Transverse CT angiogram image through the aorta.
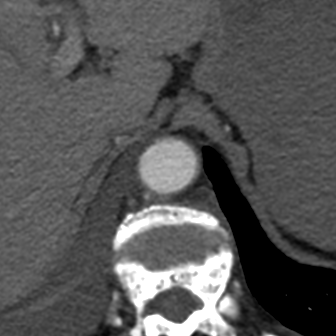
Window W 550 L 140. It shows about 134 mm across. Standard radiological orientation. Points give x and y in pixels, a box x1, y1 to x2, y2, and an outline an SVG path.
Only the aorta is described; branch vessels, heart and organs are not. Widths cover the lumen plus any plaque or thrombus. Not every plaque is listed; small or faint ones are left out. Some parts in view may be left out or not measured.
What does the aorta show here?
Aorta x1=141 y1=142 x2=194 y2=192: not aneurysmal, dissected or narrowed, measuring 22 by 20 mm. Patent lumen: near 240 HU.